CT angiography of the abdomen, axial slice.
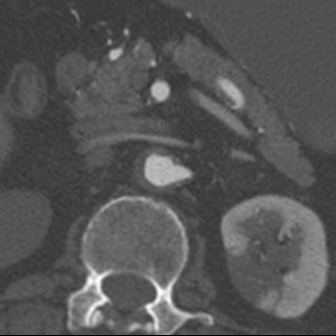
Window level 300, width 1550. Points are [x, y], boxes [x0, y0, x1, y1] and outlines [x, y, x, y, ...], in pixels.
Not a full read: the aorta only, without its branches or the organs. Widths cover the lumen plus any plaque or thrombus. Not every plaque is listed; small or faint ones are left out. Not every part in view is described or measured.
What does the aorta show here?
[{"segment": "abdominal aorta", "location": "[137, 152, 181, 188]", "finding": "non-enhancing thickening of the wall", "lumen": "[160, 171], 70% of the cross-section, near 610 HU", "wall thickening": "[141, 171], along the right wall"}]